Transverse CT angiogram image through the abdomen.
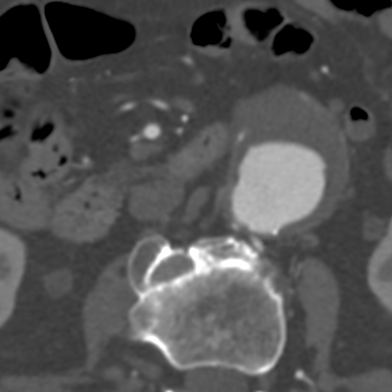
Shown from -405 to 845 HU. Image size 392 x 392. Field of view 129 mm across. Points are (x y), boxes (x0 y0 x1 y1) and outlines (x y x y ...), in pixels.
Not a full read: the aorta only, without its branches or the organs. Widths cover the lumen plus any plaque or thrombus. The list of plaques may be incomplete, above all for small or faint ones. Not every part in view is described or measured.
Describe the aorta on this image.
Abdominal aorta (227 91 346 241): aneurysm, short axis about 39 mm (oblique cut). Contrast-filled lumen: (280 183), on the posterior side, about 460 HU. Non-calcified plaque or thrombus: outline (228 209 232 209 236 220 251 231 271 233 273 238 266 241 242 239 227 224), on the right posterior side; (289 118), along the left anterior wall. Calcified plaque: (274 231), on the posterior side.